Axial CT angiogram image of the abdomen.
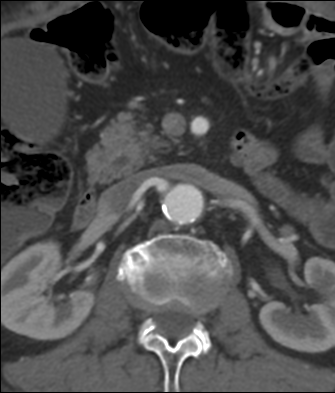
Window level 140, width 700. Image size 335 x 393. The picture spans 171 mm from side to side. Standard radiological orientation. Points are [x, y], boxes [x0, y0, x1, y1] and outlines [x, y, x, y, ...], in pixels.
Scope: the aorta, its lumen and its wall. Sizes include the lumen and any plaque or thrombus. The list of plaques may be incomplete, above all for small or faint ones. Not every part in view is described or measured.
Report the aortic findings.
Abdominal aorta [162, 183, 203, 224]: single lumen, without aneurysm or stenosis, diameter about 22 mm. Wall calcification: [164, 208], on the right posterior side; [192, 220], along the left posterior wall.